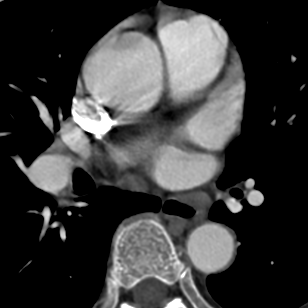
Axial CT angiography image of the chest.
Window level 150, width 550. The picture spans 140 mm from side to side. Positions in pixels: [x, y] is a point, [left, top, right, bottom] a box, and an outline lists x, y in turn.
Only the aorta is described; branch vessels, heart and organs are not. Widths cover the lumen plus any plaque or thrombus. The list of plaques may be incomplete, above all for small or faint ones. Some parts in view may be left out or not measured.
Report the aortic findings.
Ascending aorta: [91, 39, 160, 113]
- finding: not aneurysmal, dissected or narrowed
- size: about 34 mm across
Descending aorta: [185, 222, 239, 275]
- finding: single lumen, without aneurysm or stenosis
- size: about 24 mm across
- contrast-filled lumen: [210, 247]
- non-calcified wall material: outline [232, 236, 236, 237, 239, 244, 236, 260, 227, 271, 213, 275, 213, 272, 224, 266, 231, 257], on the left posterior side